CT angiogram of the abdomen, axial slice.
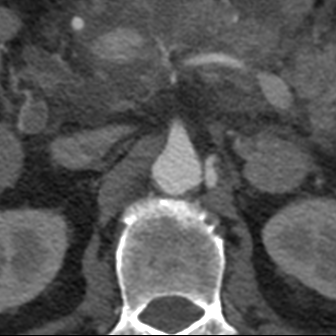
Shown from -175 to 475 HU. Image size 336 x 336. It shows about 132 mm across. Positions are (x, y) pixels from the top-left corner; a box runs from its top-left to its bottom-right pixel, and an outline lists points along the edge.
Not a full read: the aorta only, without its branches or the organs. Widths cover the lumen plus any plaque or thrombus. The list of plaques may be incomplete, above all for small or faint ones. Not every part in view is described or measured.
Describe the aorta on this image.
[{"segment": "abdominal aorta", "location": "(154, 149)-(199, 192)", "finding": "single lumen, without aneurysm or stenosis", "size": "diameter about 18 mm"}]